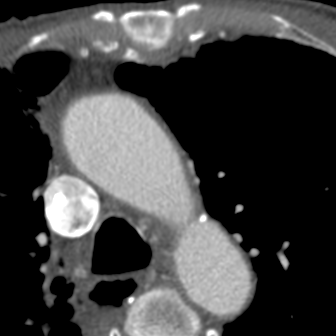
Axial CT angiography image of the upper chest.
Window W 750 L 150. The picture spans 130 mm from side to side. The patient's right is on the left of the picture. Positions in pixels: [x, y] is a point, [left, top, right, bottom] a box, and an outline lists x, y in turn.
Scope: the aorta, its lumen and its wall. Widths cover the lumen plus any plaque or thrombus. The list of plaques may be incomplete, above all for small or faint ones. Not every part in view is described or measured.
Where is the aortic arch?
Outline [109, 90, 137, 95, 184, 142, 198, 179, 201, 215, 236, 249, 248, 272, 248, 292, 233, 312, 207, 310, 186, 292, 176, 263, 181, 230, 173, 220, 114, 196, 72, 161, 64, 142, 69, 109, 83, 98].
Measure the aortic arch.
Cut lengthwise, about 36 mm wide.
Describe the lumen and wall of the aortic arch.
Contrast-filled lumen: near 330 HU. Non-calcified plaque or thrombus: outline [126, 93, 137, 95, 145, 105, 152, 107, 184, 142, 198, 179, 196, 191, 203, 201, 203, 208, 197, 217, 189, 217, 192, 209, 190, 190, 186, 186, 176, 150, 157, 123, 133, 99, 126, 97], about 80 HU.
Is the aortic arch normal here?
Mildly dilated; no dissection or stenosis.